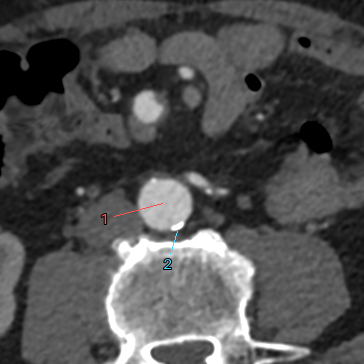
Transverse CT angiogram image through the abdomen.
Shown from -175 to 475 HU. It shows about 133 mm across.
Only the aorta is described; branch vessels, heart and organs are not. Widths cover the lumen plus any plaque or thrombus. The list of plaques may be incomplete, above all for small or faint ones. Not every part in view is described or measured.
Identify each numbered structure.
1. Patent lumen of the abdominal aorta.
2. Calcified plaque in the abdominal aorta.
No aneurysm, dissection or stenosis here. Calcified plaque.